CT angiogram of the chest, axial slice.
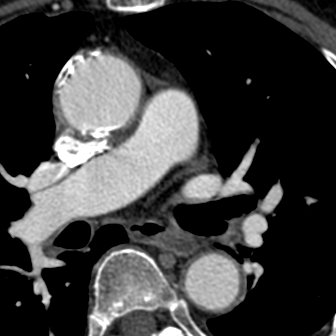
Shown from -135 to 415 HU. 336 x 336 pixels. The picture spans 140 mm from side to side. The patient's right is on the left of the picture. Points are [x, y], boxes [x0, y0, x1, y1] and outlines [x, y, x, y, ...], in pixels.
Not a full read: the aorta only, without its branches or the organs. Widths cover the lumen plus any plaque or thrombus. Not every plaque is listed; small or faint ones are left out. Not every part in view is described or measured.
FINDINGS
Ascending aorta [57, 50, 140, 141]: slightly wide (borderline), with no dissection or stenosis, measuring 37 by 35 mm. Contrast-filled lumen: about 270 HU. Wall calcification: [71, 69], on the right anterior side; [96, 134], along the posterior wall.
Descending thoracic aorta [181, 251, 238, 308]: single lumen, without aneurysm or stenosis, 25 x 24 mm. Contrast-filled lumen: about 260 HU.
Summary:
Borderline calibre of the ascending aorta. Aortic wall calcification.